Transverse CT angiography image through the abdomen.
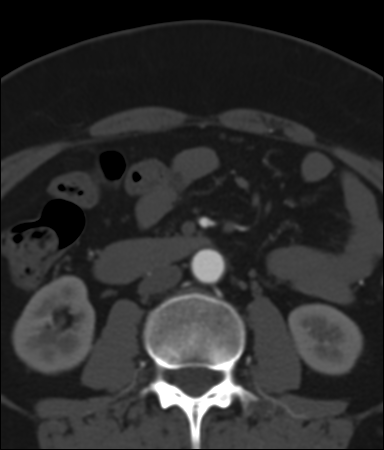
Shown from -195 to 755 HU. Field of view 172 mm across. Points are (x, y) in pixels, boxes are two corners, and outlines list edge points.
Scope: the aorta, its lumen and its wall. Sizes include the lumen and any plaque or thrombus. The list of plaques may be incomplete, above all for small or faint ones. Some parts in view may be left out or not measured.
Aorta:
Abdominal aorta outline (204, 249) (215, 251) (222, 259) (222, 272) (215, 281) (201, 281) (192, 269) (194, 256): not aneurysmal, dissected or narrowed, about 14 mm across. Patent lumen: about 460 HU.
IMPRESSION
No aneurysm, dissection or stenosis here.